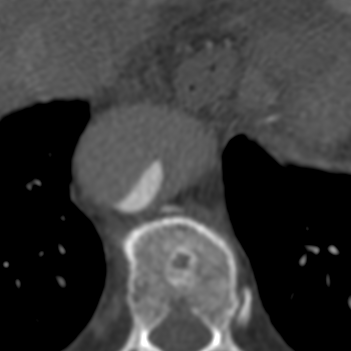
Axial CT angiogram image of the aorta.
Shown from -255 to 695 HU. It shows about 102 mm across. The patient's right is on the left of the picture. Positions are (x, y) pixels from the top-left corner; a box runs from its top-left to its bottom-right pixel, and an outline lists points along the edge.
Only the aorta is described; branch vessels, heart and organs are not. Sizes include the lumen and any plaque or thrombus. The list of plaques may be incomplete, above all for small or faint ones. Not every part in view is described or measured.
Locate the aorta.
(79, 109)-(209, 211).
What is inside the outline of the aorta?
True lumen: outline (157, 158) (163, 166) (163, 181) (152, 204) (140, 211) (117, 209) (113, 203) (123, 195) (123, 189) (146, 162), on the posterior side. Non-calcified wall material: (121, 144).
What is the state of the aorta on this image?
Dissection.
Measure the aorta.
About 29 mm wide, cut at a slant.